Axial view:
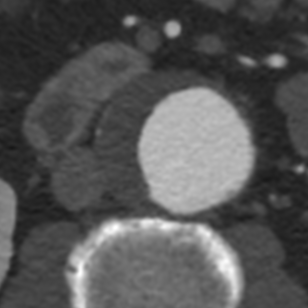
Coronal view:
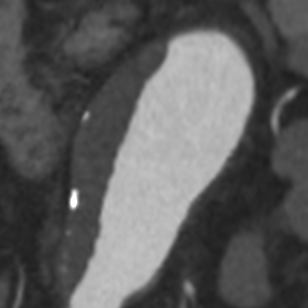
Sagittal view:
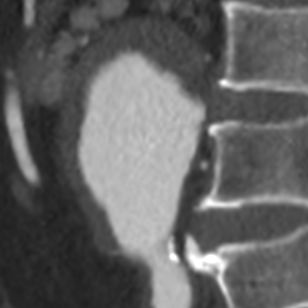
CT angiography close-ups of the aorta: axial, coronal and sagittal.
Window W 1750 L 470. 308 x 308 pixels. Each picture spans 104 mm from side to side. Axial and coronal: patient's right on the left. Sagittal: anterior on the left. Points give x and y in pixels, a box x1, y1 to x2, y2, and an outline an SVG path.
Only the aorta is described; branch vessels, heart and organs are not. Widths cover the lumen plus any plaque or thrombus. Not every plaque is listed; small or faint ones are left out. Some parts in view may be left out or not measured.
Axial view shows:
Abdominal aorta outline M151 71H174L217 91L244 120L254 147V161L242 187L227 200L191 214H162L136 210L109 189L97 153V121L101 109L121 83Z: aneurysmal, short axis about 48 mm (oblique cut). Contrast-filled lumen: (x=195, y=151), on the left side, near 830 HU. Non-calcified wall material: outline M151 71H174L196 81L195 86L169 92L152 107L134 149L142 177L148 185V197L161 207L160 212H142L124 204L109 189L97 153V121L107 97L121 83Z, on the right side.
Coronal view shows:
Abdominal aorta outline M192 30L226 34L250 68L253 99L236 152L215 176L214 189L194 199L177 247L150 289L138 297H67L62 287L70 261L60 255L62 228L70 218L84 112L117 67L146 45Z: aneurysmal, up to about 48 mm wide on this picture. Contrast-filled lumen: (x=188, y=120). Non-calcified wall material: (x=107, y=125). Wall calcification: (x=73, y=201).
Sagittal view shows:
Abdominal aorta outline M143 17L171 21L197 47L193 79L207 115L199 164L183 177L185 216L173 233L179 261H164L153 273L100 249L76 184L58 163L62 104L74 97V70L86 64L82 55L122 21Z: aneurysmal, up to about 45 mm wide on this picture. Contrast-filled lumen: (x=121, y=120). Non-calcified wall material: (x=129, y=261); (x=164, y=45). Wall calcification: (x=173, y=256).
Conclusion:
Aneurysm of the abdominal aorta. Calcified plaque and non-calcified plaque or thrombus.